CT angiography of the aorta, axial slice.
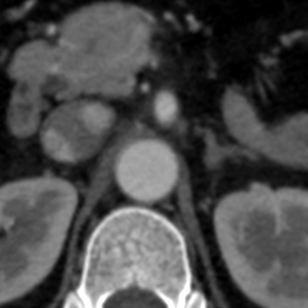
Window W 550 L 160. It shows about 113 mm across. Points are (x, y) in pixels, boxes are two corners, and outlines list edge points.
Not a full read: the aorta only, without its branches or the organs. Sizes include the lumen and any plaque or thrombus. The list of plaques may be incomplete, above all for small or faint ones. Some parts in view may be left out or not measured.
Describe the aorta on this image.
Aorta (119, 143)-(175, 199): unremarkable, 21 x 21 mm. Lumen: near 230 HU.